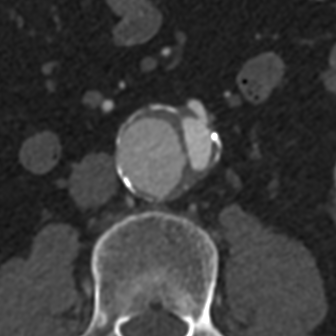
CT angiogram of the abdomen, axial slice.
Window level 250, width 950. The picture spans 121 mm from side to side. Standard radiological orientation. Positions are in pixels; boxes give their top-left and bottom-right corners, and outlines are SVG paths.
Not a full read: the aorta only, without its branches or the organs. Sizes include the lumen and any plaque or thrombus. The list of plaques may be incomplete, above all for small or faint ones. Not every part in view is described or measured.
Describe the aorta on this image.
Abdominal aorta: outline M151 105H167L200 118L219 139L216 162L178 196L144 199L124 184L116 169V136L120 128L131 115Z
- finding: dissection, with two lumens
- size: measuring 38 by 33 mm
- true lumen: (x=196, y=141), on the left side, about 370 HU
- false lumen: outline M141 118L165 120L175 130L173 138L182 169L179 180L162 199L139 190L126 168L116 159L122 149L124 132Z, on the right side, about 250 HU
- non-calcified plaque or thrombus: (x=149, y=114), on the anterior side; outline M161 112L171 113L180 119V134L169 121L158 116Z, on the anterior side; outline M187 162L201 176L191 186L184 184L178 196L171 197L169 193L180 180Z, on the left posterior side
- wall calcification: (x=127, y=182), on the right posterior side; (x=214, y=136), on the left side